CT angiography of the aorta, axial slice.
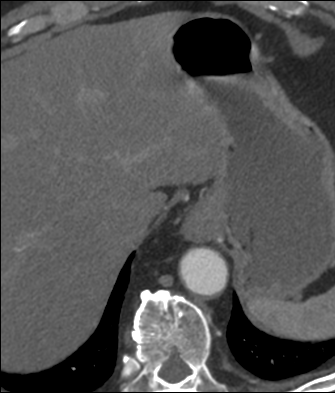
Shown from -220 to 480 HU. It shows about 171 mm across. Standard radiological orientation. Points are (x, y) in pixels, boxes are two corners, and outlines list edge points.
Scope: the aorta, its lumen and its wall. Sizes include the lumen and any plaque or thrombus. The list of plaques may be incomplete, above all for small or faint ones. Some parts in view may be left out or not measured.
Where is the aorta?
(182, 250)-(224, 299).
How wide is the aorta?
27 x 22 mm.
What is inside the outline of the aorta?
Contrast-filled lumen: about 270 HU. Non-calcified plaque or thrombus: outline (187, 287) (206, 295) (210, 295) (220, 288) (223, 290) (215, 298) (199, 299) (192, 296) (186, 290), on the posterior side.
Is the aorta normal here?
No aneurysm, dissection or stenosis.